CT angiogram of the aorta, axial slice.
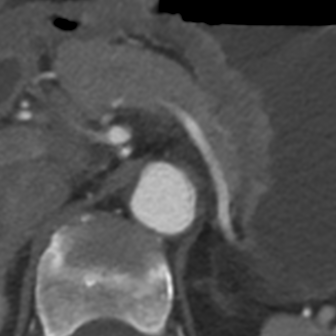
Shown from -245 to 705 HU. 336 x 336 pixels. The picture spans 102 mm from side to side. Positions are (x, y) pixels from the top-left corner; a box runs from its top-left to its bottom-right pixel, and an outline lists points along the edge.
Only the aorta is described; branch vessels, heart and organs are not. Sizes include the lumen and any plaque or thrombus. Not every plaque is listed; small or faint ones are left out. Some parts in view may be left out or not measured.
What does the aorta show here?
Aorta: (132, 164)-(193, 231)
- finding: no aneurysm, dissection or stenosis
- size: diameter about 20 mm